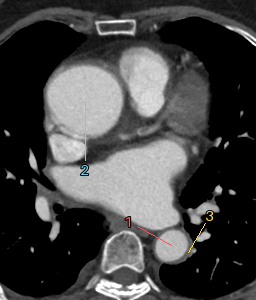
CT angiogram of the chest, axial slice.
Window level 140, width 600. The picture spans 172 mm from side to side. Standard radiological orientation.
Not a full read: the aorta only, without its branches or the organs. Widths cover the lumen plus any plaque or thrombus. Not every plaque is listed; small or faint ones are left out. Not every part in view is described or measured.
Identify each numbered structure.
1. Lumen of the descending thoracic aorta.
2. Lumen of the proximal ascending aorta.
3. Non-calcified plaque or thrombus in the descending thoracic aorta.
Aneurysm of the proximal ascending aorta. Non-calcified plaque or thrombus.